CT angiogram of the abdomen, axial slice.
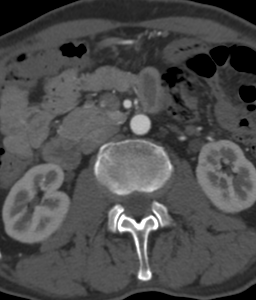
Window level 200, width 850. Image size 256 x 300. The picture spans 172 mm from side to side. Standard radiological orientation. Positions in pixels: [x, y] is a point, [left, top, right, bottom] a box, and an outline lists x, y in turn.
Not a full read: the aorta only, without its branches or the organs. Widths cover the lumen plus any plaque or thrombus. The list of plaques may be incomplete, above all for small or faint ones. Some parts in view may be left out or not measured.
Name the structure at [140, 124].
Lumen of the abdominal aorta.
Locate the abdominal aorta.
[131, 114, 149, 133].
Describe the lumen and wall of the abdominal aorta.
Lumen: near 390 HU.
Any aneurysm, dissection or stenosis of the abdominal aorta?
Normal.
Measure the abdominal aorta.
About 13 mm across.